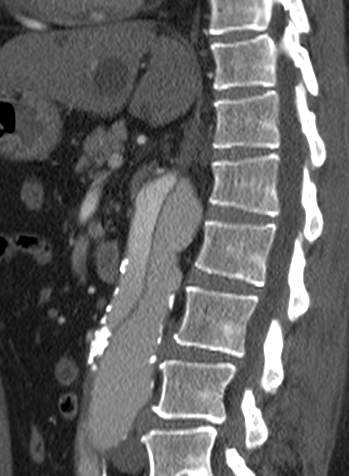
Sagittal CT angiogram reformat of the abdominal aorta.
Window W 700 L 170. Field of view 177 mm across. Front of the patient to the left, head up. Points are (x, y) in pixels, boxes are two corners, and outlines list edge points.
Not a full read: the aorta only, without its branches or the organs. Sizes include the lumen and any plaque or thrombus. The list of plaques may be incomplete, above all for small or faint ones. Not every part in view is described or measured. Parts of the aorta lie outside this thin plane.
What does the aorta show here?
Abdominal aorta outline (172, 168) (186, 169) (187, 179) (198, 184) (203, 220) (190, 246) (179, 252) (182, 279) (164, 322) (152, 394) (133, 431) (75, 431) (86, 403) (82, 387) (92, 336) (119, 280) (135, 212) (133, 193): dissection, with two lumens, up to about 35 mm wide on this picture. True lumen: outline (170, 173) (176, 183) (156, 212) (151, 257) (139, 287) (144, 293) (122, 322) (100, 331) (105, 314) (111, 311) (108, 305) (119, 293) (120, 275) (129, 264) (126, 253) (136, 197) (149, 181), about 250 HU. False lumen: (111, 408), about 190 HU. Non-calcified wall material: outline (87, 370) (95, 374) (93, 391) (90, 395) (91, 401) (88, 405) (88, 421) (82, 423) (84, 431) (76, 431) (76, 422) (81, 419) (80, 415) (87, 403) (84, 401) (86, 391) (82, 388); outline (172, 168) (186, 169) (187, 177) (177, 179) (175, 173) (163, 173) (164, 170); (193, 184). Wall calcification: (100, 349); (103, 320); (122, 269); (152, 359); (159, 340); (171, 298).